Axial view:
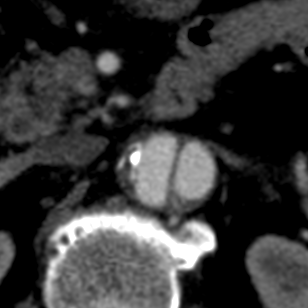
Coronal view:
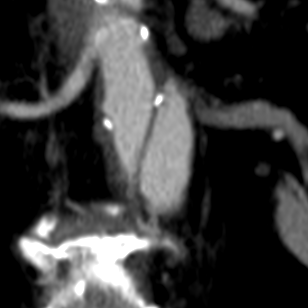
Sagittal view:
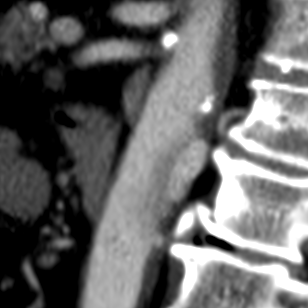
Enlarged CT angiogram views of one spot on the aorta in three planes.
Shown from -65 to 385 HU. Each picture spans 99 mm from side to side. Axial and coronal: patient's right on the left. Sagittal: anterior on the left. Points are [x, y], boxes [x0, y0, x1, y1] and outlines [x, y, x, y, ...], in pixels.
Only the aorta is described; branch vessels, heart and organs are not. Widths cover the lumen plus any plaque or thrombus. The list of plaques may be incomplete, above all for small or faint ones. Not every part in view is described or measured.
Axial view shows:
Abdominal aorta [129, 135, 213, 209]: dissection, with two lumens, 28 x 24 mm. True lumen: outline [157, 135, 173, 137, 176, 146, 165, 197, 159, 205, 150, 205, 137, 197, 133, 172, 145, 155, 145, 144], along the right wall, about 230 HU. False lumen: outline [191, 142, 199, 144, 213, 163, 211, 186, 200, 197, 183, 197, 175, 191, 179, 156], on the left side, about 220 HU. Non-calcified plaque or thrombus: [172, 200], on the posterior side; [181, 142], on the anterior side. Wall calcification: [134, 158], along the right wall.
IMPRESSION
Dissection of the abdominal aorta. Aortic wall calcification.